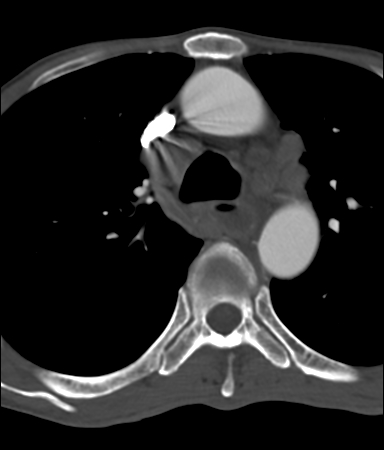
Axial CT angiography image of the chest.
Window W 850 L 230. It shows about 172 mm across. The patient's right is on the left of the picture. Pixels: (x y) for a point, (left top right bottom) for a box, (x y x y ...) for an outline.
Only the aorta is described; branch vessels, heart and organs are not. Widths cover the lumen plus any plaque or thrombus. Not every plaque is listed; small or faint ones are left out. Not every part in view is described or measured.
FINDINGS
Ascending aorta outline (207 68 230 69 255 90 263 110 263 117 257 128 243 134 223 135 201 131 189 122 183 114 182 91 192 77): not aneurysmal, dissected or narrowed, about 30 mm wide, cut at a slant.
Descending aorta outline (293 204 303 204 312 211 317 222 317 242 308 263 299 272 279 276 263 265 258 242 270 218 280 209): not aneurysmal, dissected or narrowed, about 25 mm wide, cut at a slant. Lumen: near 380 HU.
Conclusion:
No aneurysm, dissection or stenosis here.